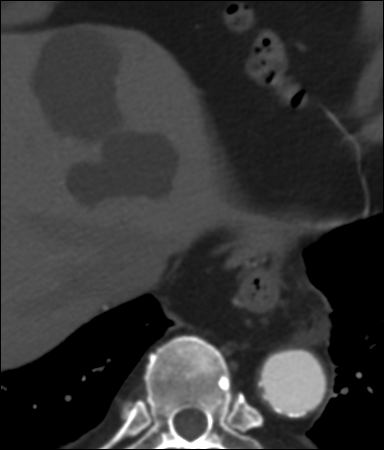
CT angiogram of the aorta, axial slice.
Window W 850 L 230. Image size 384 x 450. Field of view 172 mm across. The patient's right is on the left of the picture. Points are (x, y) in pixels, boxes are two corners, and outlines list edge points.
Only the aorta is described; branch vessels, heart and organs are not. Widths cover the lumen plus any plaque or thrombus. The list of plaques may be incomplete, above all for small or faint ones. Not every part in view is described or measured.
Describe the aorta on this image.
[{"segment": "aorta", "location": "outline (283, 344) (302, 344) (312, 348) (321, 357) (326, 368) (326, 390) (323, 398) (303, 416) (287, 416) (274, 411) (258, 393) (257, 370) (261, 360) (273, 348)", "finding": "wider than usual", "size": "33 x 31 mm", "lumen": "(295, 379)", "non-calcified plaque or thrombus": "outline (283, 344) (302, 344) (306, 345) (308, 350) (287, 348) (275, 351) (276, 347), on the anterior side", "calcified plaque": "(291, 414), on the posterior side"}]